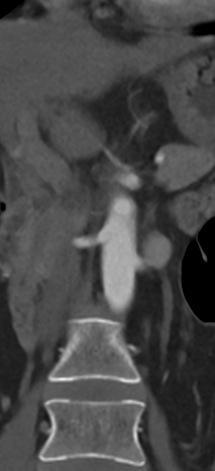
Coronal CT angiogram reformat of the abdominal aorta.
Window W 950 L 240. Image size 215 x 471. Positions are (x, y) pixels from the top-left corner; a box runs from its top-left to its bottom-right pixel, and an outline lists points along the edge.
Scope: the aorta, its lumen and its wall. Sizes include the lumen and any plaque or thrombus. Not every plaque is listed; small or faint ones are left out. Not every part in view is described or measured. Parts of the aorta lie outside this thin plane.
FINDINGS
Abdominal aorta (98, 200)-(138, 309): not aneurysmal, dissected or narrowed, only partly in this plane.
IMPRESSION
No aneurysm, dissection or stenosis here.